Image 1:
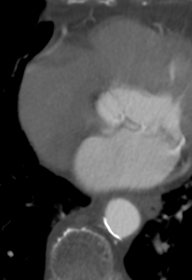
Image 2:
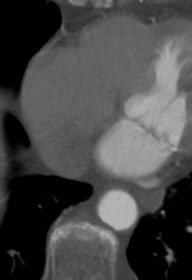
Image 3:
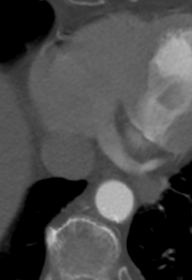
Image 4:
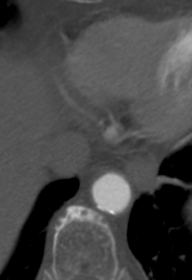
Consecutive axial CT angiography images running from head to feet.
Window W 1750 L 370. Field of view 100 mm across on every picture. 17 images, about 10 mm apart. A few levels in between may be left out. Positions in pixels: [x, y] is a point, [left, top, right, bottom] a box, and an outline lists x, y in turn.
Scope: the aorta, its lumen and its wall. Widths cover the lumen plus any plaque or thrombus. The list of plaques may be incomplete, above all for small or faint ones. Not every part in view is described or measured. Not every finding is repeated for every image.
Image 4. Aorta [92, 173, 132, 215]: no aneurysm, dissection or stenosis, about 22 mm across. Calcified plaque: [111, 211], along the posterior wall.
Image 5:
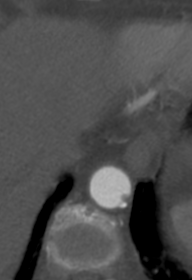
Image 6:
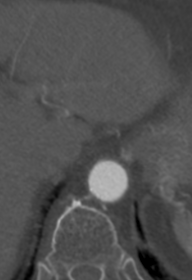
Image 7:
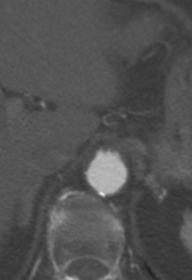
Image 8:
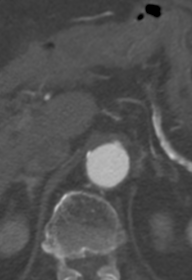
Image 5. Aorta [89, 166, 131, 208]: no aneurysm, dissection or stenosis, measuring 24 by 22 mm.
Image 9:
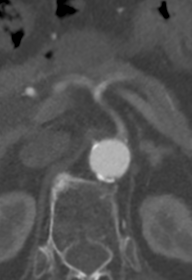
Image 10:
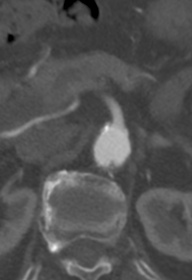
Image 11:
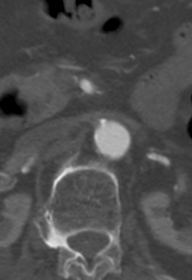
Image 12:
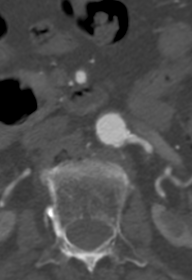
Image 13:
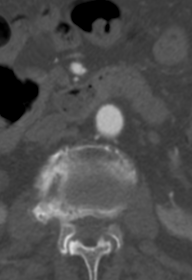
Image 13. Abdominal aorta [96, 103, 122, 135]: not aneurysmal, dissected or narrowed, about 14 mm wide, cut at a slant.
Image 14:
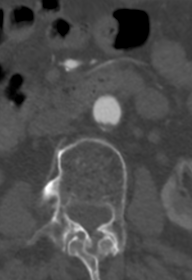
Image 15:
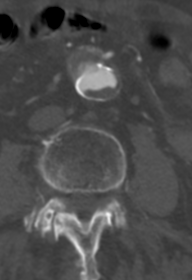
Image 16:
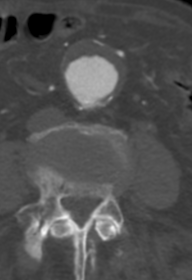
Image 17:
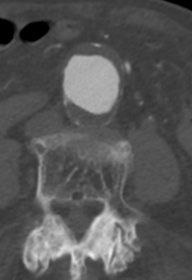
Image 17. Abdominal aorta [62, 45, 123, 126]: aneurysm, about 32 mm wide, cut at a slant. Contrast-filled lumen: [91, 82]. Non-calcified plaque or thrombus: [86, 118], along the posterior wall; [102, 50], on the left anterior side.
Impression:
Aneurysm of the abdominal aorta, seen from images 15 to 17, widest on image 17 (short axis about 32 mm). Calcified and non-calcified wall material.